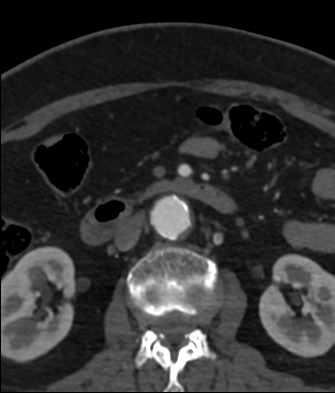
Transverse CT angiography image through the abdomen.
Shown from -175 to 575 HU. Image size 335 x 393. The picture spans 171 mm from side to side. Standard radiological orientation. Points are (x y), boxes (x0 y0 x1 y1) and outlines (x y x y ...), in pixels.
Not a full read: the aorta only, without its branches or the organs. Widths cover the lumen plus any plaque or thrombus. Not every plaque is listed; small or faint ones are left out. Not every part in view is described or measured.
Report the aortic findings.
Abdominal aorta: (148 195 193 241)
- finding: single lumen, without aneurysm or stenosis
- size: diameter about 23 mm
- lumen: (168 218), about 340 HU
- non-calcified wall material: outline (187 228 190 229 190 232 183 239 178 240 177 236), on the left posterior side
- wall calcification: (185 207), on the left anterior side